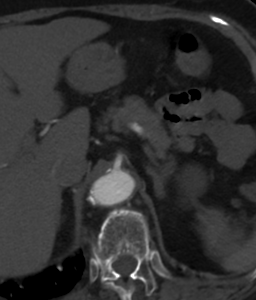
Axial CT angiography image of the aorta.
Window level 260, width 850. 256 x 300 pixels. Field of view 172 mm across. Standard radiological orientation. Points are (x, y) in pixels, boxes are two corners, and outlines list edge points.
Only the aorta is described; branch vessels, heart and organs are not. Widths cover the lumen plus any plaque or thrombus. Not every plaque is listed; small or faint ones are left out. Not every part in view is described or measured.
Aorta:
Aorta (88, 163)-(138, 206): no aneurysm, dissection or stenosis, short axis about 24 mm (oblique cut).
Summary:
No aneurysm, dissection or stenosis here.